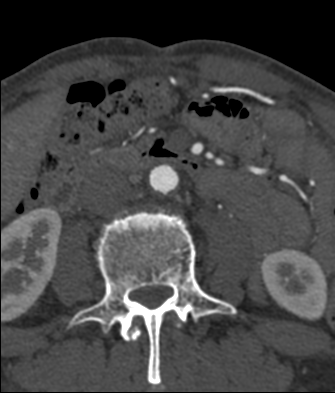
CT angiogram of the abdomen, axial slice.
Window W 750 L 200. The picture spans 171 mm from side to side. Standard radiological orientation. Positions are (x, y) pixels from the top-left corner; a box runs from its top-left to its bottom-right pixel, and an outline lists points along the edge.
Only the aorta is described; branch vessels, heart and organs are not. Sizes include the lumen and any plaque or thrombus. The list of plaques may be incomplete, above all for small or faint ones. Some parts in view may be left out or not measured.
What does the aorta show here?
[{"segment": "abdominal aorta", "location": "(149, 165)-(177, 194)", "finding": "not aneurysmal, dissected or narrowed", "size": "diameter about 15 mm", "contrast-filled lumen": "near 400 HU"}]